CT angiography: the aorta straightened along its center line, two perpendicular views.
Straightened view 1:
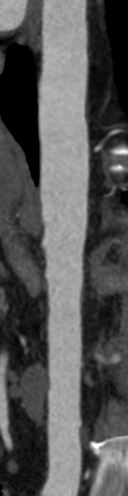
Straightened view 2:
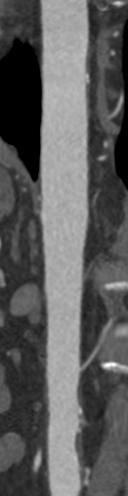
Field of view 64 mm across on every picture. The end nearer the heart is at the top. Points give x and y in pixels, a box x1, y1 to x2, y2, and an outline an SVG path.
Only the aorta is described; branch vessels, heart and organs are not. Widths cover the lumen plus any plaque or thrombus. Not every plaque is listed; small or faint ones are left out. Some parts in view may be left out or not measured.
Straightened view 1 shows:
[{"segment": "aorta from the descending thoracic part to the abdominal part", "location": "outline M43 0H85L87 62L83 116L88 177L79 293L78 411L81 429L78 431L80 468L76 495H42L50 469L47 448L50 408L46 392L50 388V299L45 275L47 254L43 246L45 224L40 194Z", "finding": "not aneurysmal, dissected or narrowed", "size": "greatest width here about 24 mm"}]
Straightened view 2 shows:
[{"segment": "aorta from the descending thoracic part to the abdominal part", "location": "outline M42 0H85L87 16L84 63L88 74L85 84L87 219L81 253L80 369L77 378L82 404L78 421L82 460H77L79 488L76 495L51 494L49 452L46 449L49 446L50 411L48 297L41 220Z", "finding": "single lumen, without aneurysm or stenosis", "size": "up to about 23 mm wide on this picture", "non-calcified wall material": "(x=78, y=449)"}]
Conclusion:
No aneurysm, dissection or stenosis here. Atherosclerosis, with non-calcified plaque or thrombus.